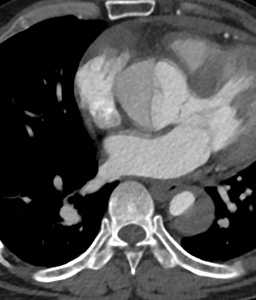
Transverse CT angiography image through the chest.
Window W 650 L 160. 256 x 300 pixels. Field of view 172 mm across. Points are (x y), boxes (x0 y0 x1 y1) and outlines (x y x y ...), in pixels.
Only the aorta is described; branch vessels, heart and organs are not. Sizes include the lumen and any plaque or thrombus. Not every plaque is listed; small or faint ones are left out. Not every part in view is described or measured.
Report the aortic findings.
Descending aorta (169 188 213 232): dissection, with two lumens, diameter about 30 mm. True lumen: outline (184 191 190 192 193 195 194 199 192 204 182 213 174 215 170 212 170 203 176 195), on the right anterior side, near 330 HU. False lumen: (197 217), near 70 HU.